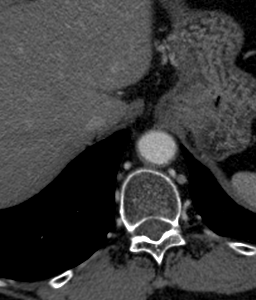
Axial CT angiogram image of the aorta.
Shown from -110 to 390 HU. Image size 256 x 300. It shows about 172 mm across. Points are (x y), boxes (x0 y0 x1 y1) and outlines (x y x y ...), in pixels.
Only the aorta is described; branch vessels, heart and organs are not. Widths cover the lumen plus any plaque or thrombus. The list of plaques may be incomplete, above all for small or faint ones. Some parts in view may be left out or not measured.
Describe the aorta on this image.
Aorta: (137 131 175 166)
- finding: single lumen, without aneurysm or stenosis
- size: 26 x 24 mm
- lumen: outline (151 132 163 133 170 137 174 143 173 154 165 162 153 162 141 154 139 142 144 136), about 210 HU
- non-calcified wall material: outline (141 156 160 165 151 166 145 163 140 157), along the right posterior wall